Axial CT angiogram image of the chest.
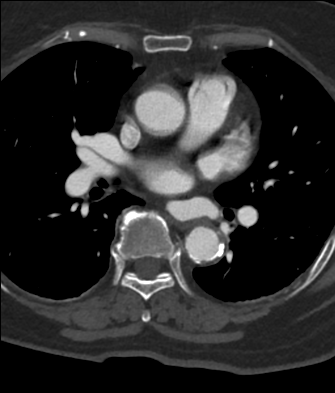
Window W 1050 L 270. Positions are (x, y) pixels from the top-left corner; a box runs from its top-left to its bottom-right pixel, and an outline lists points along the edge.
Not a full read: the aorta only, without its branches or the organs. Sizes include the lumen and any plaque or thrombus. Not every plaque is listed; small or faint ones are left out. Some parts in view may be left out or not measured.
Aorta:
Proximal ascending aorta outline (149, 92) (167, 93) (180, 102) (184, 108) (181, 121) (173, 130) (154, 129) (146, 125) (139, 118) (136, 111) (136, 104) (144, 93): not aneurysmal, dissected or narrowed. Contrast-filled lumen: about 500 HU.
Descending thoracic aorta outline (202, 223) (215, 227) (224, 242) (222, 254) (215, 261) (205, 265) (191, 261) (187, 257) (183, 246) (187, 231) (194, 225): not aneurysmal, dissected or narrowed. Contrast-filled lumen: outline (199, 227) (214, 232) (216, 237) (216, 249) (211, 256) (205, 259) (193, 256) (186, 248) (187, 237) (194, 229). Non-calcified plaque or thrombus: (209, 226), along the left anterior wall. Calcified plaque: (191, 255), on the right posterior side; (220, 252), on the left posterior side.
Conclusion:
No aneurysm, dissection or stenosis here. Atherosclerosis, with calcified and non-calcified wall material.